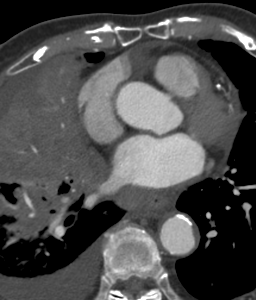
Axial CT angiogram image of the chest.
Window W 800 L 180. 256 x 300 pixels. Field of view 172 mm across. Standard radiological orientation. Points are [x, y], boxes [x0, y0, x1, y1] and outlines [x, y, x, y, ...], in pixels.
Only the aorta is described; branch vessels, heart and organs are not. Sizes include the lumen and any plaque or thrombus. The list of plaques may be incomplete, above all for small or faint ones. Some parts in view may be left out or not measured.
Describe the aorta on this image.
Proximal ascending aorta [117, 83, 181, 133]: single lumen, without aneurysm or stenosis, short axis about 28 mm (oblique cut).
Descending thoracic aorta [157, 212, 199, 256]: single lumen, without aneurysm or stenosis, about 29 mm across. Patent lumen: [176, 236], about 330 HU. Non-calcified wall material: [165, 219], along the right anterior wall; [195, 233], on the left side. Calcified plaque: [181, 216], on the anterior side.